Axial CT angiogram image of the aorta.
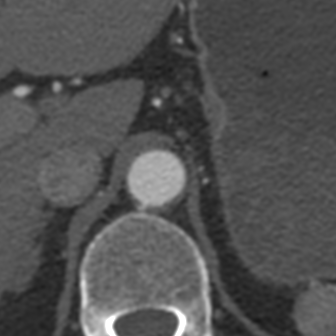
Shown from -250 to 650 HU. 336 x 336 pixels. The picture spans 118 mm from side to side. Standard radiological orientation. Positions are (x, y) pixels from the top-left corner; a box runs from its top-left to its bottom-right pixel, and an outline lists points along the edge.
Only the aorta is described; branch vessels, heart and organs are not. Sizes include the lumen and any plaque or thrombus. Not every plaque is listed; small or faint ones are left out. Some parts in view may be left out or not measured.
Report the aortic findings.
[{"segment": "aorta", "location": "(127, 150)-(184, 206)", "finding": "not aneurysmal, dissected or narrowed", "size": "diameter about 20 mm", "lumen": "near 350 HU"}]